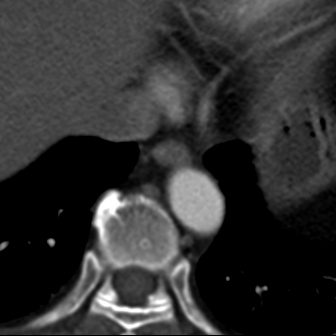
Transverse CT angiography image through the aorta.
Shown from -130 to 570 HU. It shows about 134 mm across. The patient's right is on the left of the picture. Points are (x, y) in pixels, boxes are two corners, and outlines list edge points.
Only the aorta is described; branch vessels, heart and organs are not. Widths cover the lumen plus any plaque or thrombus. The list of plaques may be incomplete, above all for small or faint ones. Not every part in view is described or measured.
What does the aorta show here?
Aorta: (170, 170)-(222, 231)
- finding: no aneurysm, dissection or stenosis
- size: short axis about 20 mm (oblique cut)